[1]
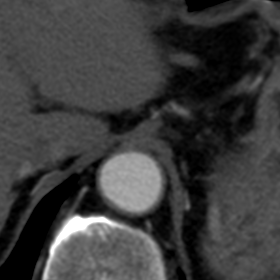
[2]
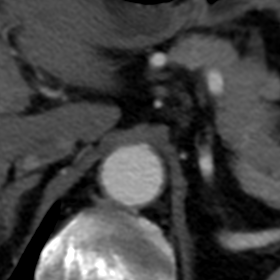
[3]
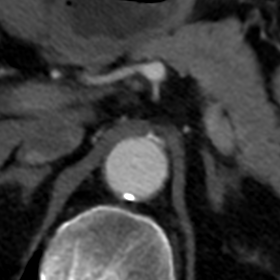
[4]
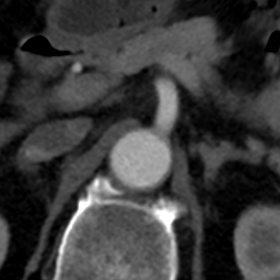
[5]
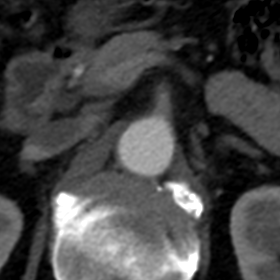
Axial CT angiogram series of the aorta from top to bottom.
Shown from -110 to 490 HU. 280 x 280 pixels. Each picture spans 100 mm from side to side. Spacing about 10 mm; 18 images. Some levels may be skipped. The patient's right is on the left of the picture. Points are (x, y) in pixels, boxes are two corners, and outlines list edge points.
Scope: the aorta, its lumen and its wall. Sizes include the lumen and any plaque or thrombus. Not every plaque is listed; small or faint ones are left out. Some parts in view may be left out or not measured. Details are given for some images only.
Image 2. Aorta (98, 145)-(162, 206): not aneurysmal, dissected or narrowed, measuring 24 by 22 mm.
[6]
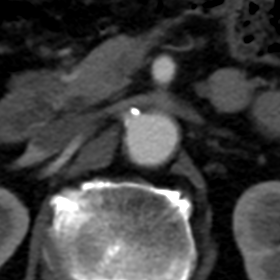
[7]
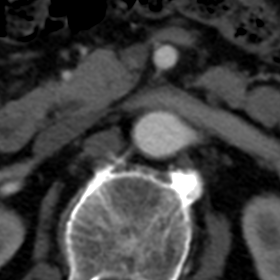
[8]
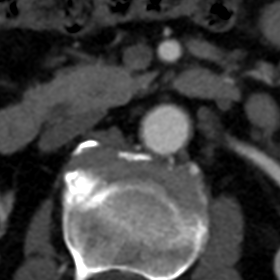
Image 8. Abdominal aorta (143, 105)-(189, 155): no aneurysm, dissection or stenosis, about 17 mm across.
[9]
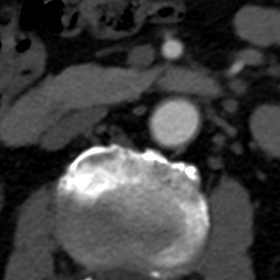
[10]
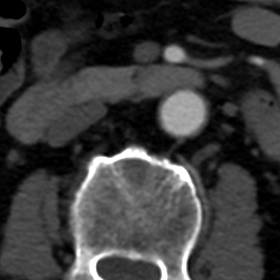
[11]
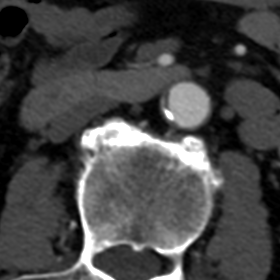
Image 11. Abdominal aorta (162, 79)-(211, 129): single lumen, without aneurysm or stenosis, measuring 18 by 18 mm. Patent lumen: (189, 103). Calcified plaque: (169, 115), on the right posterior side.
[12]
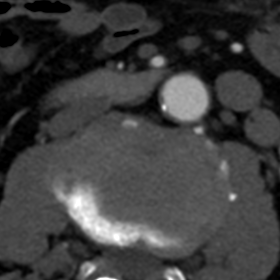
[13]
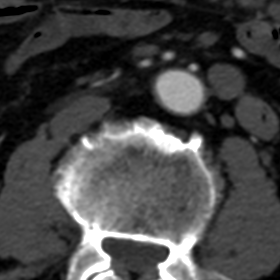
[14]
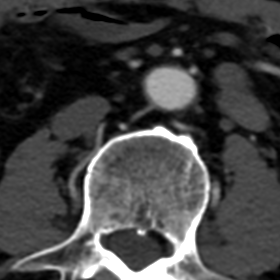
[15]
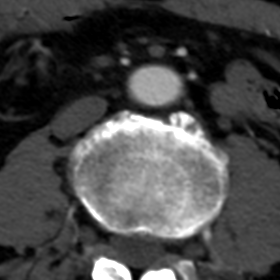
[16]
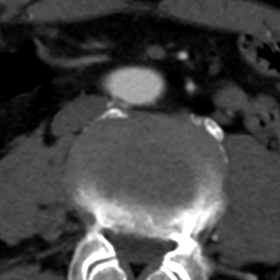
Image 14. Abdominal aorta (145, 68)-(194, 108): single lumen, without aneurysm or stenosis, about 15 mm wide, cut at a slant.
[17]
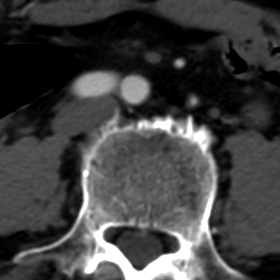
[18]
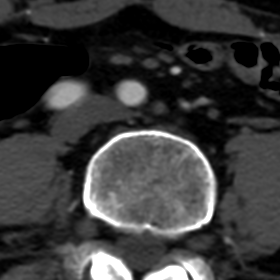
Image 17. Right iliac artery (75, 72)-(116, 97): no aneurysm, dissection or stenosis, cut lengthwise, about 9 mm wide. Left iliac artery (118, 75)-(147, 102): single lumen, without aneurysm or stenosis, about 10 mm across.
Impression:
No aneurysm, dissection or stenosis on these images. Atherosclerosis, with aortic wall calcification.